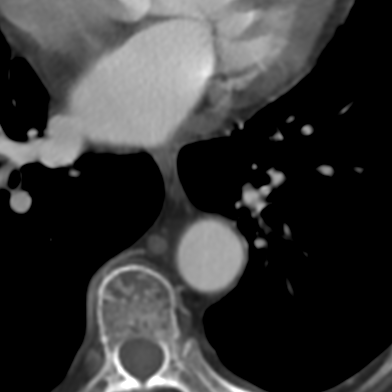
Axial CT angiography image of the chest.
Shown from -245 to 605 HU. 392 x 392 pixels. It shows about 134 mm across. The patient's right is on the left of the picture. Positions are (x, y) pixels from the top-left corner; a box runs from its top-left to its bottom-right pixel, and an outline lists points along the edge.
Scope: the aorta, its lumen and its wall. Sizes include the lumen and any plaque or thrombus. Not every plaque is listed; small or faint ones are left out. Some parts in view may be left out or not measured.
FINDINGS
Descending thoracic aorta (181, 222)-(241, 288): no aneurysm, dissection or stenosis, diameter about 22 mm. Lumen: about 310 HU.
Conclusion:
No aneurysm, dissection or stenosis here.